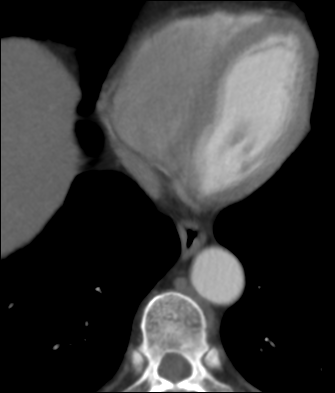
Transverse CT angiogram image through the chest.
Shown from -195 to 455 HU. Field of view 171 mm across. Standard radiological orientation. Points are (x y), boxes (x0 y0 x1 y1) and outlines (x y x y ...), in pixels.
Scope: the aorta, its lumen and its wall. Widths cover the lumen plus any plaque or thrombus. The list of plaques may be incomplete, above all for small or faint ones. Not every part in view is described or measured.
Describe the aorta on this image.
Descending thoracic aorta (193 250 241 302): not aneurysmal, dissected or narrowed, 28 x 24 mm. Lumen: about 260 HU.